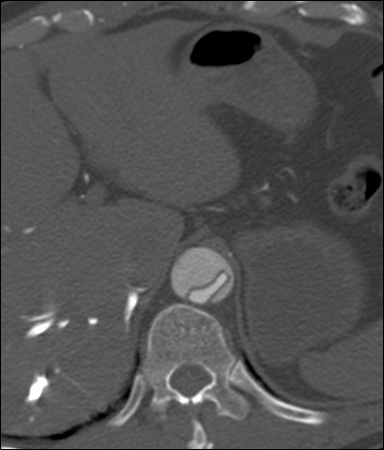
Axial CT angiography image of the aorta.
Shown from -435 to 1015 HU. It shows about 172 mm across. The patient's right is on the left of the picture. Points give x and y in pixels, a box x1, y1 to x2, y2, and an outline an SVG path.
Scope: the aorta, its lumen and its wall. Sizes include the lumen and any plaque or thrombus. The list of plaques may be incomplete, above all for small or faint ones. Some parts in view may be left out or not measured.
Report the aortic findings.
[{"segment": "aorta", "location": "outline M190 248L215 251L231 268L233 284L222 299L216 302L193 303L174 291L171 272L177 258Z", "finding": "dissected, with a true and a false lumen", "size": "about 27 mm across", "true lumen": "outline M223 272L227 273V279L210 299L205 303H193L189 300L188 291L191 288L199 289Z, on the posterior side", "false lumen": "outline M190 248H206L220 254L233 275L222 269L206 284L191 287L185 297L179 296L171 284V272L177 258Z, on the right anterior side; outline M230 280H233V284L228 293L222 299L212 302L215 292Z, on the left posterior side"}]